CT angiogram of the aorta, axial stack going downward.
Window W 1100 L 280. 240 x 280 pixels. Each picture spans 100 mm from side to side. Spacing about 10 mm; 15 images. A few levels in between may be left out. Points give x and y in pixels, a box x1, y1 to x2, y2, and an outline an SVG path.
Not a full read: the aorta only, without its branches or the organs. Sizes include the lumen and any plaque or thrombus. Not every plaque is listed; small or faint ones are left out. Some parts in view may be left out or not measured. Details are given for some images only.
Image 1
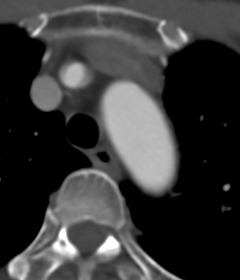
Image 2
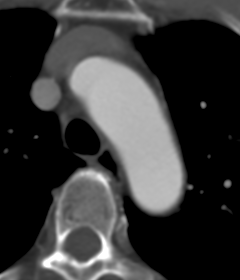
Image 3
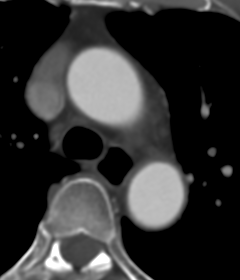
Image 1. Aortic arch x1=104 y1=83 x2=172 y2=188: normal, seen along its length, about 22 mm in width.
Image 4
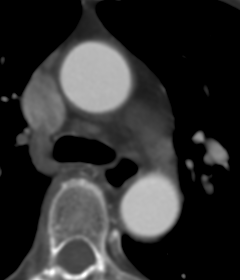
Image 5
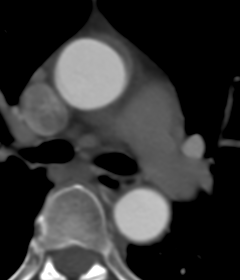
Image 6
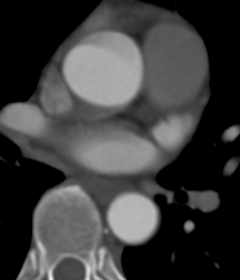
Image 6. Proximal ascending aorta x1=65 y1=38 x2=140 y2=104: single lumen, without aneurysm or stenosis, measuring 33 by 27 mm. Descending aorta x1=107 y1=192 x2=156 y2=243: normal, diameter about 21 mm.
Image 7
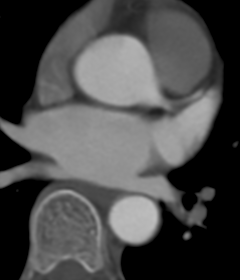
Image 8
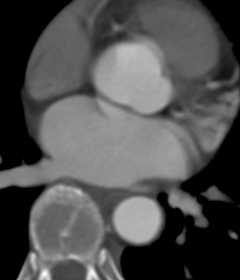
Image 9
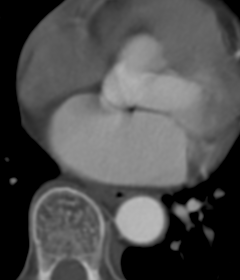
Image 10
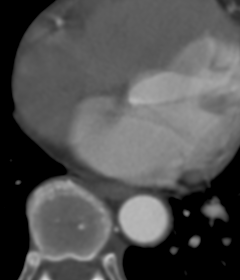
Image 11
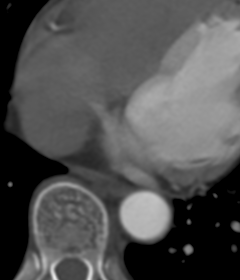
Image 9. Descending aorta x1=115 y1=195 x2=164 y2=243: unremarkable, about 20 mm across.
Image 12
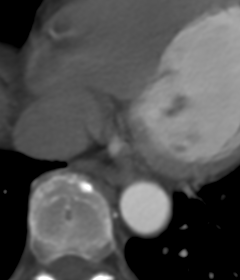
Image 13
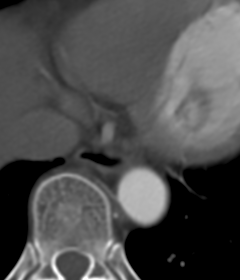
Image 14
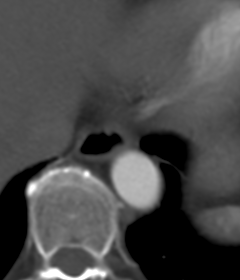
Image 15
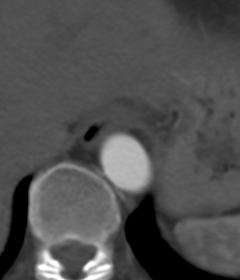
Image 14. Aorta x1=112 y1=152 x2=159 y2=207: normal, about 19 mm wide, cut at a slant.
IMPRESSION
In the parts described, no aneurysm, dissection or stenosis on these images.